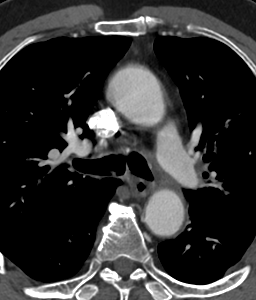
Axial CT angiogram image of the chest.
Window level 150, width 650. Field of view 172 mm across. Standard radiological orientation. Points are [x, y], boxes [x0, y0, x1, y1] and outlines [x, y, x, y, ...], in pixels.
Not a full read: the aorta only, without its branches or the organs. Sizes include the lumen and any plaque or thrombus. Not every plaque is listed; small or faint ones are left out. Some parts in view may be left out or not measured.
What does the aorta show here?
[{"segment": "ascending aorta", "location": "[109, 68, 162, 123]", "finding": "not aneurysmal, dissected or narrowed", "size": "short axis about 32 mm (oblique cut)", "lumen": "about 270 HU"},
{"segment": "descending thoracic aorta", "location": "[146, 191, 187, 238]", "finding": "no aneurysm, dissection or stenosis", "size": "about 28 mm wide, cut at a slant", "lumen": "outline [161, 191, 173, 193, 179, 199, 182, 207, 182, 219, 177, 229, 169, 234, 156, 233, 146, 221, 147, 206, 152, 200, 152, 197], near 270 HU", "non-calcified wall material": "outline [177, 194, 181, 194, 187, 204, 187, 219, 185, 226, 175, 237, 157, 237, 156, 234, 169, 235, 175, 232, 183, 219, 183, 207], along the left posterior wall, about 50 HU"}]